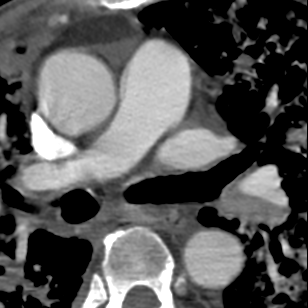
Transverse CT angiogram image through the chest.
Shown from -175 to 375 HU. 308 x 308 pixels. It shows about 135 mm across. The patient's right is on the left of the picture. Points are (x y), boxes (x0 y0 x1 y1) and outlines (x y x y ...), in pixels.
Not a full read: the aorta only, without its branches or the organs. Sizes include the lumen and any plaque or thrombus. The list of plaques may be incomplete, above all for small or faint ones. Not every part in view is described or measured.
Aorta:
Ascending aorta (39 52 115 133): borderline calibre; not dissected or narrowed, about 35 mm across.
Descending thoracic aorta (184 232 240 286): no aneurysm, dissection or stenosis, diameter about 25 mm.
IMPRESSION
Borderline calibre of the ascending aorta.